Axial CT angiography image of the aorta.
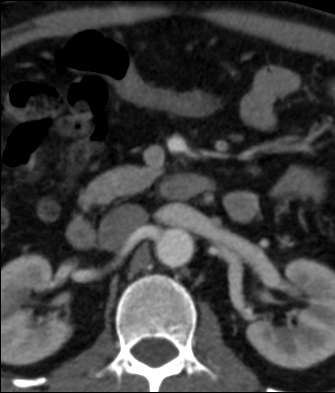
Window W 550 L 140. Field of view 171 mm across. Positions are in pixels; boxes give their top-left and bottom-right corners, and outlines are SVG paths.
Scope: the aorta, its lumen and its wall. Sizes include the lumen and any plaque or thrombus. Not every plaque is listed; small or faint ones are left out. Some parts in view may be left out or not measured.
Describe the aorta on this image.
Aorta: x1=159 y1=231 x2=190 y2=264
- finding: normal
- size: measuring 18 by 16 mm
- patent lumen: about 220 HU